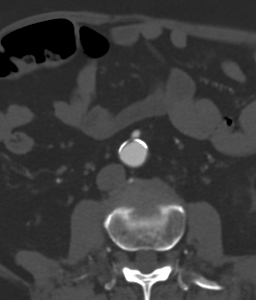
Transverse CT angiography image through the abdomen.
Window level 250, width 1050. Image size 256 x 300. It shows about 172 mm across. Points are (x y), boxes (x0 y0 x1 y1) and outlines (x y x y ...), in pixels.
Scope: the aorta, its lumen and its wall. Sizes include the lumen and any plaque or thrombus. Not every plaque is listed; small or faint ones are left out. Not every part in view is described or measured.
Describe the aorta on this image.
Abdominal aorta (119 138 147 166): no aneurysm, dissection or stenosis, 20 x 19 mm. Contrast-filled lumen: (133 154). Wall calcification: (142 143), on the left anterior side.